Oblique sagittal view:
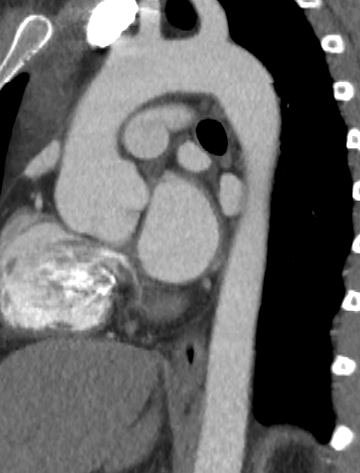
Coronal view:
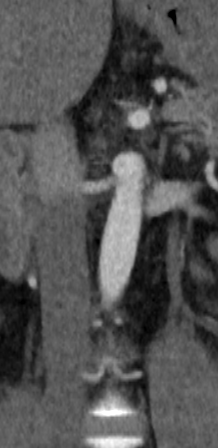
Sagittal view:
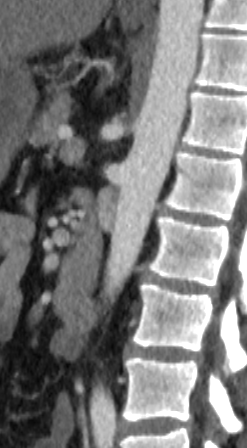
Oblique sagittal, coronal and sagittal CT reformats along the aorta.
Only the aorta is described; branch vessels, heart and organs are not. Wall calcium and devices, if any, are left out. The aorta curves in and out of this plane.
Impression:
Arterial phase. The aortic blood measures about 250 HU. Normal aorta; the patient is younger than 30.